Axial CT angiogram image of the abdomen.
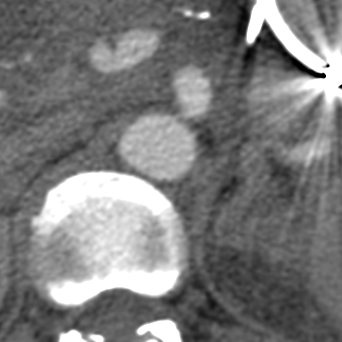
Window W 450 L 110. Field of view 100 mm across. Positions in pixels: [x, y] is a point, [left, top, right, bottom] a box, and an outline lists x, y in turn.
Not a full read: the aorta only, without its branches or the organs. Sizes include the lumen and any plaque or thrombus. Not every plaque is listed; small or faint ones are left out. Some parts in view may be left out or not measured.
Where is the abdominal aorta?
Outline [142, 116, 172, 116, 193, 135, 191, 165, 177, 177, 158, 180, 121, 154, 121, 137].
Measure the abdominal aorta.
Measuring 22 by 18 mm.
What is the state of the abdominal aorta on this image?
No aneurysm, dissection or stenosis.
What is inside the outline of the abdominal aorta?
Patent lumen: near 200 HU.